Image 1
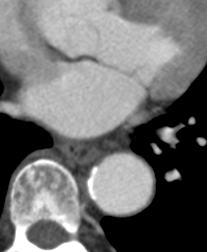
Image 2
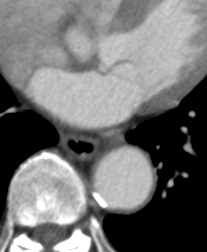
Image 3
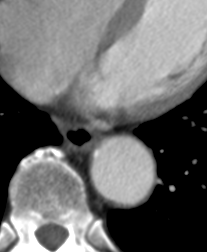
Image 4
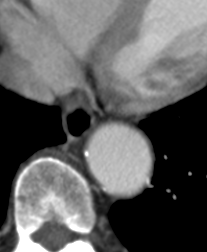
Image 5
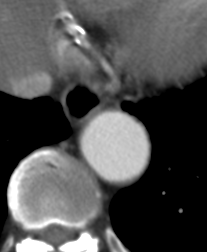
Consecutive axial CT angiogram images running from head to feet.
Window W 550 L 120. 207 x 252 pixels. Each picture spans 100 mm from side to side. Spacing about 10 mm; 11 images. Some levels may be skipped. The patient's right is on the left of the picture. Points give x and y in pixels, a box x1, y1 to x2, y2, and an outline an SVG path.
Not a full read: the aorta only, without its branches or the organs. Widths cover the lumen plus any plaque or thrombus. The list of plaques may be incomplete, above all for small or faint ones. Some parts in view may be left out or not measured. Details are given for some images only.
Image 2. Descending thoracic aorta x1=91 y1=148 x2=151 y2=208: single lumen, without aneurysm or stenosis, diameter about 30 mm. Wall calcification: (x=101, y=202), on the right posterior side.
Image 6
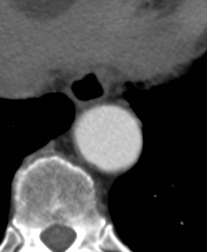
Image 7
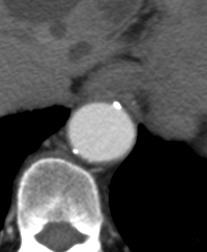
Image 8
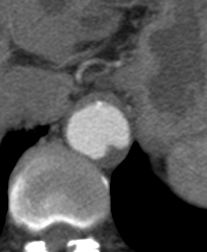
Image 6. Aorta x1=76 y1=105 x2=140 y2=169: mild dilatation, about 31 mm across.
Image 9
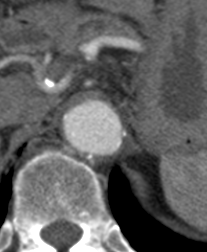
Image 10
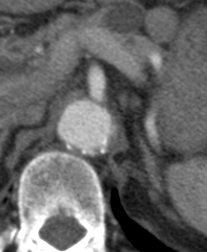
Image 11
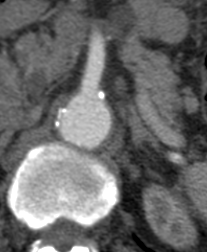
Image 9. Aorta x1=65 y1=101 x2=126 y2=154: no aneurysm, dissection or stenosis, diameter about 28 mm.
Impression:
Mild dilatation of the descending thoracic aorta, seen from images 3 to 11. In the parts described, no dissection or stenosis on these images. Aortic wall calcification.